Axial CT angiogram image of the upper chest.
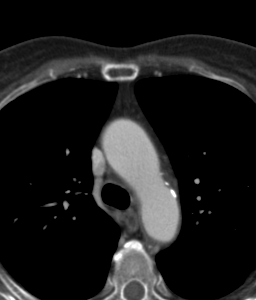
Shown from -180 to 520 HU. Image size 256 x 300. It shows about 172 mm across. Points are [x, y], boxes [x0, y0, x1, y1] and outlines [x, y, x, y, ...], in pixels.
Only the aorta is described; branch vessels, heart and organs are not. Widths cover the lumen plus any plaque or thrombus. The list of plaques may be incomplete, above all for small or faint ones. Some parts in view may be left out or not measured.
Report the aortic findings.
Aortic arch: outline [120, 120, 130, 121, 142, 130, 155, 154, 161, 181, 176, 194, 175, 202, 178, 218, 173, 236, 169, 240, 155, 238, 148, 232, 143, 219, 143, 202, 141, 196, 133, 184, 120, 174, 107, 158, 104, 148, 105, 134, 114, 122]
- finding: not aneurysmal, dissected or narrowed
- size: seen along its length, about 29 mm in width
- wall calcification: [172, 192]